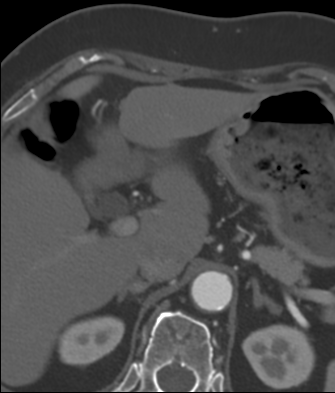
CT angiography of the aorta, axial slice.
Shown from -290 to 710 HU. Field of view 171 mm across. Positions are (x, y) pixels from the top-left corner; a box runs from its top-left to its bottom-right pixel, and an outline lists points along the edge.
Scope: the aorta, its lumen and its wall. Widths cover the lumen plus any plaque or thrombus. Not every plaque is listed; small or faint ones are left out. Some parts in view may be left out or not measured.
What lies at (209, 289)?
Contrast-filled lumen of the aorta.
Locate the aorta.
(191, 271)-(232, 311).
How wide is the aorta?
22 x 21 mm.
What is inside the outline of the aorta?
Contrast-filled lumen: about 410 HU. Wall calcification: (219, 307), on the left posterior side.
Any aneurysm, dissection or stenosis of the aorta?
Single lumen, without aneurysm or stenosis.